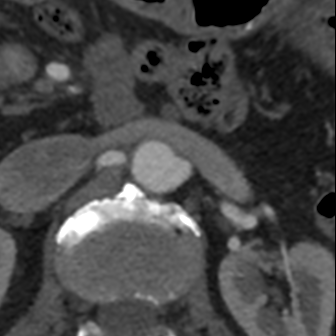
Axial CT angiography image of the abdomen.
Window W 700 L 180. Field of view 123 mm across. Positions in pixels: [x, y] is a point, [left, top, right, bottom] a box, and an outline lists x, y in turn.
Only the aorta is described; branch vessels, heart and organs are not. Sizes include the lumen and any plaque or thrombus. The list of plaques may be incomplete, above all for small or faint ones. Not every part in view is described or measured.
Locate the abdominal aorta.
[134, 143, 179, 190].
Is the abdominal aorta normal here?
Not aneurysmal, dissected or narrowed.
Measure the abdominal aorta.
18 x 16 mm.
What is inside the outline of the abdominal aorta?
Patent lumen: near 250 HU.